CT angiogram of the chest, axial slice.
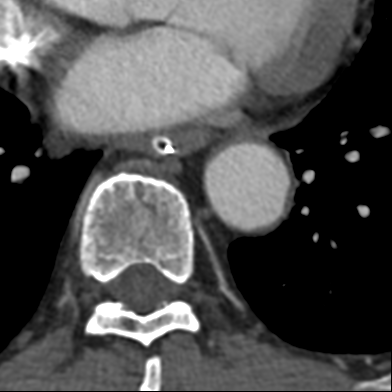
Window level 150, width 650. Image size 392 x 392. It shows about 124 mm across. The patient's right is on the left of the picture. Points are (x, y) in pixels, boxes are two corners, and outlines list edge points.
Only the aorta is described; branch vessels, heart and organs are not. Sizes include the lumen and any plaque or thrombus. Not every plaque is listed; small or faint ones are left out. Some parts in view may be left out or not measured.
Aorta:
Descending thoracic aorta (203, 136)-(298, 230): single lumen, without aneurysm or stenosis, about 30 mm across. Contrast-filled lumen: outline (238, 144) (263, 146) (281, 162) (287, 176) (281, 213) (251, 228) (242, 228) (225, 219) (214, 206) (206, 183) (210, 163). Non-calcified plaque or thrombus: (293, 179), along the left anterior wall.
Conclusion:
No aneurysm, dissection or stenosis here. Atherosclerosis, with non-calcified plaque or thrombus.